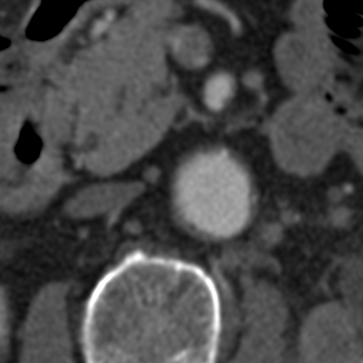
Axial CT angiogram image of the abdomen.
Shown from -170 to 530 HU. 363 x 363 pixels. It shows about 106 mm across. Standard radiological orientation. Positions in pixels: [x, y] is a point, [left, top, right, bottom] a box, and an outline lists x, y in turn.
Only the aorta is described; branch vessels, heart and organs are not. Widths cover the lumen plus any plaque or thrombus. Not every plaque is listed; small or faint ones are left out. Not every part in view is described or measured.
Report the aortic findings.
Abdominal aorta [181, 156, 247, 234]: not aneurysmal, dissected or narrowed, measuring 23 by 19 mm.